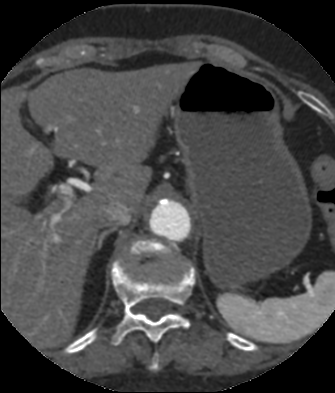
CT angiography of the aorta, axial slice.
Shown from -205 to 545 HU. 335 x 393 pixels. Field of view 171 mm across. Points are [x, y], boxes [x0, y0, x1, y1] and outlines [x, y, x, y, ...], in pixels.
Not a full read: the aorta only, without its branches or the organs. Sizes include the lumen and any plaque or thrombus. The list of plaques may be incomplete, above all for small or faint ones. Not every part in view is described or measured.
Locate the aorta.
[147, 186, 189, 240].
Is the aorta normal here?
Not aneurysmal, dissected or narrowed.
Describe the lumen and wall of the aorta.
Contrast-filled lumen: [172, 222], along the posterior wall, near 400 HU. Non-calcified plaque or thrombus: outline [166, 186, 181, 187, 188, 194, 189, 208, 186, 209, 173, 199, 161, 197, 156, 203, 157, 206, 148, 216, 148, 199], along the anterior wall, about 50 HU. Calcified plaque: [164, 201], on the right anterior side.
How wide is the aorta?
Short axis about 22 mm (oblique cut).